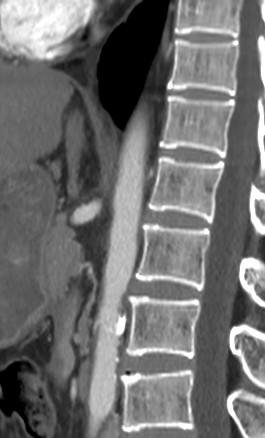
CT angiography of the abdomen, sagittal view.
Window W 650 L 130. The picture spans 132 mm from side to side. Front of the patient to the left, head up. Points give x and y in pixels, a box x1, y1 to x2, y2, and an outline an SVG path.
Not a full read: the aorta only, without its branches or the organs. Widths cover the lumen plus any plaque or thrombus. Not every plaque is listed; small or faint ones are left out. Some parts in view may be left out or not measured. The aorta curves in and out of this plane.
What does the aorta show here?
Abdominal aorta: outline M134 131L142 134L141 192L133 262L117 306V310L125 314V325L117 336L118 360L114 364L117 377L111 405H90L100 335V309L106 294L104 287L114 227L116 187L127 141Z
- finding: no aneurysm, dissection or stenosis
- size: cut off-center by this plane
- wall calcification: (x=116, y=359); (x=121, y=324)